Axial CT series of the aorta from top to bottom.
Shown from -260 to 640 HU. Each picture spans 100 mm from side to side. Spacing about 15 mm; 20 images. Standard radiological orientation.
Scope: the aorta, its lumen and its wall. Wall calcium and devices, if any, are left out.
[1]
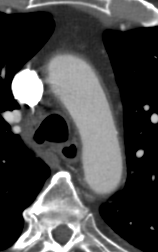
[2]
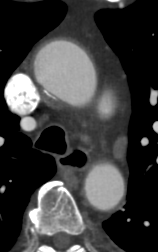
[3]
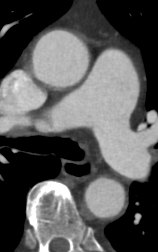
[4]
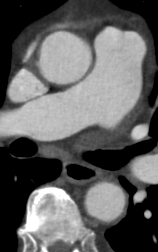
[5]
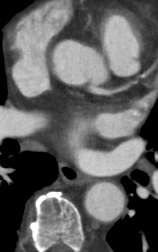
Images 1-5 pass through the ascending aorta, aortic arch and descending aorta.
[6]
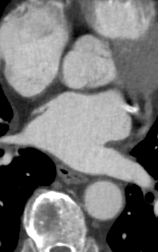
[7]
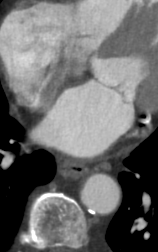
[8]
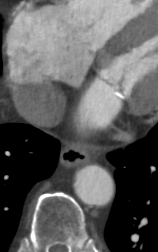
Images 6-8 pass through the proximal ascending aorta and descending aorta.
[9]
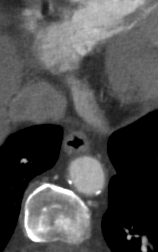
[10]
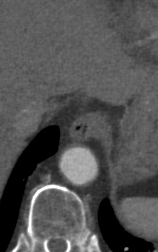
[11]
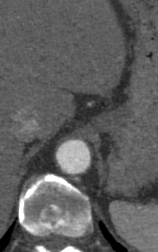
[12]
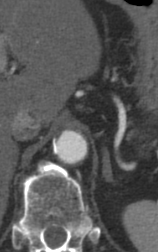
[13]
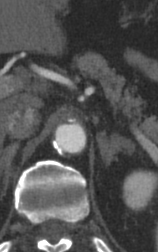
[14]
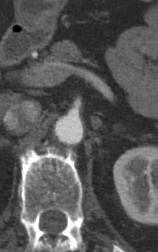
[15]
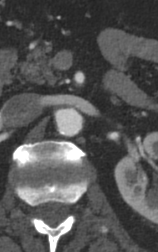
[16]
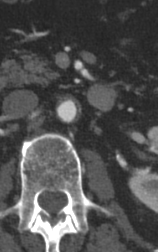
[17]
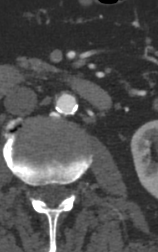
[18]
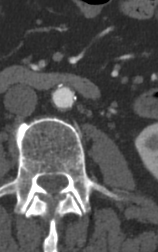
Images 15 to 18: abdominal aorta.
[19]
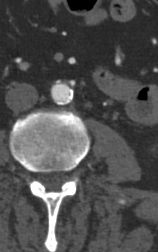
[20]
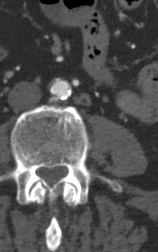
Images 19-20 pass through the abdominal aorta.
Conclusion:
Arterial phase. Attenuation in the aorta is near 390 HU. Aorta of a patient over 70, with age-related change at most.